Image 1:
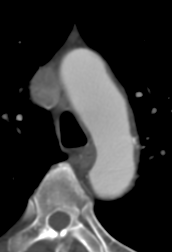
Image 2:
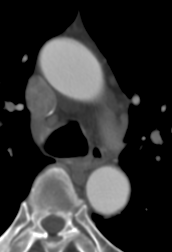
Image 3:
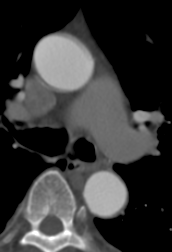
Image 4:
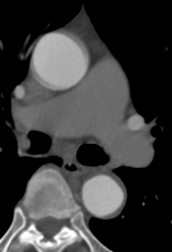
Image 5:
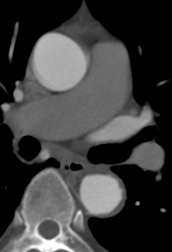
Consecutive axial CT angiography images running from head to feet.
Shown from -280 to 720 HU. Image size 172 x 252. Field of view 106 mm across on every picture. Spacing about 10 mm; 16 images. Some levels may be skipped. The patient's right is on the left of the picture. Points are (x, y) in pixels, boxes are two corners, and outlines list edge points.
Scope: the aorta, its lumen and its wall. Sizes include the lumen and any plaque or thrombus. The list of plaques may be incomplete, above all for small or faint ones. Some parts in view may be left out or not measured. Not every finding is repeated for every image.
Image 2. Ascending aorta outline (54, 40) (68, 40) (77, 43) (95, 59) (100, 72) (100, 87) (95, 95) (90, 98) (74, 97) (60, 91) (48, 80) (42, 66) (42, 53) (44, 48): single lumen, without aneurysm or stenosis, about 30 mm wide, cut at a slant. Descending aorta outline (105, 167) (117, 170) (127, 181) (126, 198) (112, 212) (100, 211) (92, 204) (87, 194) (87, 182) (89, 178) (98, 169): not aneurysmal, dissected or narrowed, about 27 mm across.
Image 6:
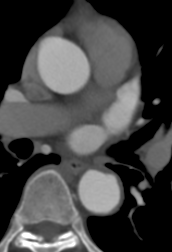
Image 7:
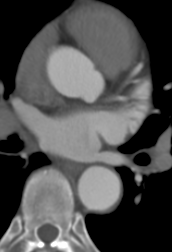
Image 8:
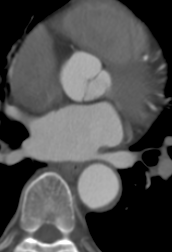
Image 8. Descending aorta outline (95, 165) (102, 165) (108, 168) (117, 181) (118, 191) (114, 200) (110, 205) (103, 208) (88, 205) (82, 199) (79, 190) (79, 182) (82, 174) (90, 166): not aneurysmal, dissected or narrowed, about 26 mm across.
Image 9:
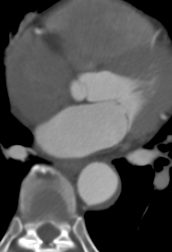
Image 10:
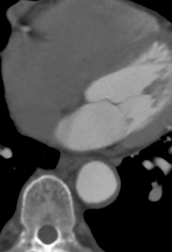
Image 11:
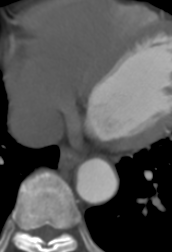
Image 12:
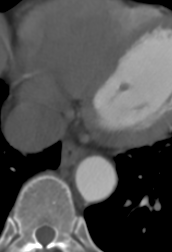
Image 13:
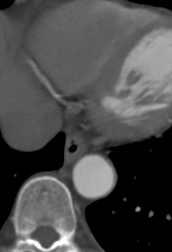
Image 12. Descending aorta outline (92, 158) (100, 158) (112, 165) (114, 183) (105, 195) (94, 200) (88, 200) (77, 185) (76, 175) (84, 161): not aneurysmal, dissected or narrowed, diameter about 25 mm.
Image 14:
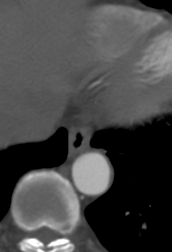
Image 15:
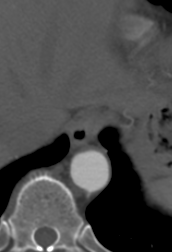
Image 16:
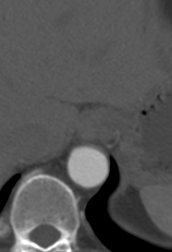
Image 16. Aorta outline (82, 148) (100, 153) (105, 158) (106, 171) (104, 177) (91, 185) (78, 182) (70, 174) (70, 158) (75, 151): not aneurysmal, dissected or narrowed, about 23 mm across.
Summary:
No aneurysm, dissection or stenosis on these images. Atherosclerosis, with non-calcified plaque or thrombus.